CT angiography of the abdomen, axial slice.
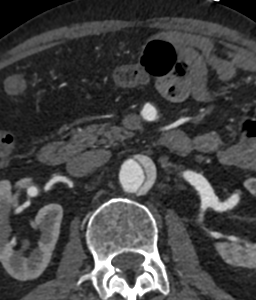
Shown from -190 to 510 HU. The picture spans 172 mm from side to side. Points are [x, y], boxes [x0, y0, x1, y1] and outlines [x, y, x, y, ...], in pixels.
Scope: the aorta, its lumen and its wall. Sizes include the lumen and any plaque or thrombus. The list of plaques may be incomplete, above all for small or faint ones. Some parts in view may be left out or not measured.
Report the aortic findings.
Abdominal aorta [119, 156, 155, 193]: dissection, 26 x 24 mm. True lumen: outline [128, 159, 133, 159, 140, 166, 144, 176, 143, 181, 135, 192, 126, 191, 119, 178, 121, 166], along the right wall. False lumen: outline [135, 156, 144, 156, 148, 160, 149, 159, 155, 169, 153, 182, 143, 193, 138, 192, 148, 176, 145, 167, 135, 158], along the left wall, near 240 HU.